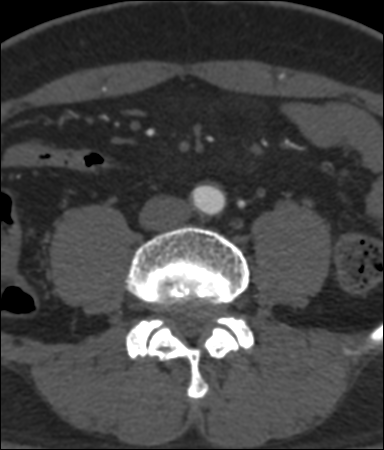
Axial CT angiogram image of the abdomen.
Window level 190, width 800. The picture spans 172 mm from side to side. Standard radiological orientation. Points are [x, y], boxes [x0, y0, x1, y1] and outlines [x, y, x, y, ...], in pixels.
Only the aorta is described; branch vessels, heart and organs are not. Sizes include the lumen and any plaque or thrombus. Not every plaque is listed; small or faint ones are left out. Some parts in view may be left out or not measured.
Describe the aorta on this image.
[{"segment": "abdominal aorta", "location": "[191, 182, 224, 215]", "finding": "single lumen, without aneurysm or stenosis", "size": "diameter about 15 mm", "patent lumen": "[209, 199]"}]